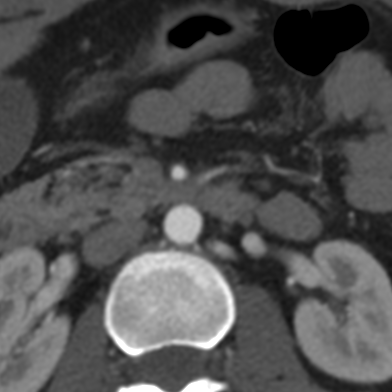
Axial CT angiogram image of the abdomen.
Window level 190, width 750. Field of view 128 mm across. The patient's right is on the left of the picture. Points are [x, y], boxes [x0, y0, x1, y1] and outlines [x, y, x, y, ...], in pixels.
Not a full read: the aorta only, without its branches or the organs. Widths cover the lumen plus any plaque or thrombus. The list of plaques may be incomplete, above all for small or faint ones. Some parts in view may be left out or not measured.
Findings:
Abdominal aorta [166, 208, 198, 240]: unremarkable, about 11 mm across. Patent lumen: about 370 HU.
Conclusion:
Normal aorta here.